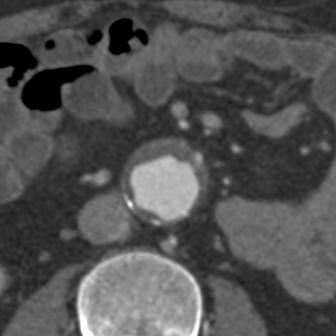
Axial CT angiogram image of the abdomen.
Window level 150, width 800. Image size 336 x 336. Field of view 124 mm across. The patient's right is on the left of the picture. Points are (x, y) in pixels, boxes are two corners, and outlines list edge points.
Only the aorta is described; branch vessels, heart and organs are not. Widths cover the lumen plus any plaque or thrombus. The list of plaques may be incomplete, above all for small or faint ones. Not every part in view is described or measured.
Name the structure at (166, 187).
Contrast-filled lumen of the abdominal aorta.
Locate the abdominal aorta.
(122, 140)-(204, 225).
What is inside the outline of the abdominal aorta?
Contrast-filled lumen: (166, 187), near 310 HU. Non-calcified wall material: (143, 213), on the right posterior side; outline (159, 140) (163, 140) (164, 144) (177, 142) (197, 157) (204, 175) (201, 195) (198, 194) (200, 188) (193, 168) (186, 161) (178, 161) (172, 156) (136, 165) (130, 173) (134, 196) (124, 192) (122, 177) (129, 159) (141, 147) (148, 144) (154, 147), along the anterior wall.
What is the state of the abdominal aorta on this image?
Aneurysm.
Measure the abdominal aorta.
Measuring 32 by 30 mm.